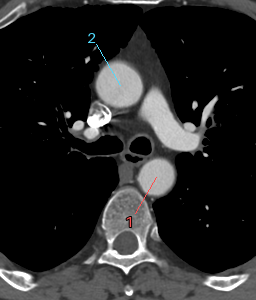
CT angiography of the chest, axial slice.
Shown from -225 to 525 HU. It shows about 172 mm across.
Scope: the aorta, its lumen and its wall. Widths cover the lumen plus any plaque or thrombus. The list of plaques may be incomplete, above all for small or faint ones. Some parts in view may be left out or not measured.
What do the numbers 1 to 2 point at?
1. Lumen of the descending aorta.
2. Lumen of the ascending aorta.
No aneurysm, dissection or stenosis here.